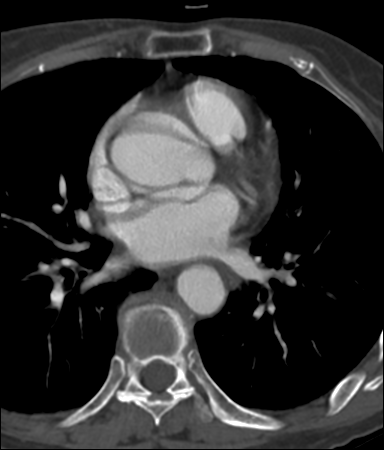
CT angiogram of the chest, axial slice.
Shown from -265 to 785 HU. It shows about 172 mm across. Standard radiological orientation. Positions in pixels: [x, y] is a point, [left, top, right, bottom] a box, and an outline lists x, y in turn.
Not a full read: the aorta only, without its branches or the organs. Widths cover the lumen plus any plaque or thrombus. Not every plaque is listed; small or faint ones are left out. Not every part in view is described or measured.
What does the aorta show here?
Descending aorta [179, 269, 222, 312]: no aneurysm, dissection or stenosis, measuring 22 by 19 mm. Lumen: about 420 HU.